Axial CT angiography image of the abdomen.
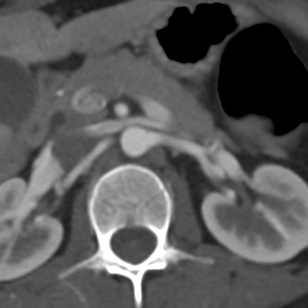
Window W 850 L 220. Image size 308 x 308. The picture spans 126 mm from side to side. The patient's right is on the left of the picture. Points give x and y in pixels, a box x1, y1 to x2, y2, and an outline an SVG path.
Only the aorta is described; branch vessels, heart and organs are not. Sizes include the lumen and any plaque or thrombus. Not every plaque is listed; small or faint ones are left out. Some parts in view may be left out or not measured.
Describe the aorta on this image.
Abdominal aorta: x1=122 y1=126 x2=155 y2=154
- finding: normal
- size: measuring 14 by 12 mm